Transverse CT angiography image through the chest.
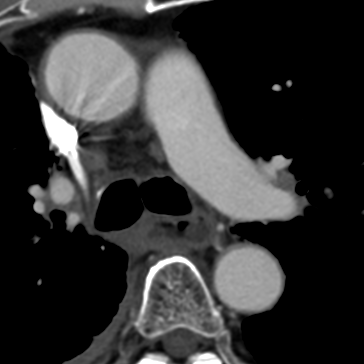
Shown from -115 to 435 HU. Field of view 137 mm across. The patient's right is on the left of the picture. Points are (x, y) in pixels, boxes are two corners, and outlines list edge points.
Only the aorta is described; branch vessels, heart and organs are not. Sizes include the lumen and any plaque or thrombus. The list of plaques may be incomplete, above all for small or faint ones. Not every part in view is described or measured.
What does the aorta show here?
Ascending aorta: outline (74, 33) (108, 36) (135, 61) (139, 78) (135, 99) (126, 110) (106, 121) (85, 121) (74, 117) (47, 92) (44, 70) (49, 51) (64, 36)
- finding: borderline in width, below aneurysm size; no dissection or stenosis
- size: 37 x 33 mm
- patent lumen: about 240 HU
Descending aorta: outline (242, 246) (263, 250) (276, 263) (281, 275) (279, 295) (259, 311) (230, 307) (220, 298) (214, 285) (218, 261) (231, 248)
- finding: not aneurysmal, dissected or narrowed
- size: measuring 26 by 24 mm
- patent lumen: near 230 HU